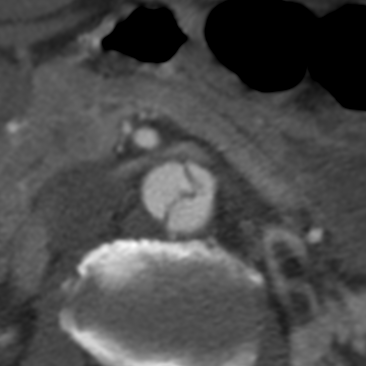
CT angiogram of the abdomen, axial slice.
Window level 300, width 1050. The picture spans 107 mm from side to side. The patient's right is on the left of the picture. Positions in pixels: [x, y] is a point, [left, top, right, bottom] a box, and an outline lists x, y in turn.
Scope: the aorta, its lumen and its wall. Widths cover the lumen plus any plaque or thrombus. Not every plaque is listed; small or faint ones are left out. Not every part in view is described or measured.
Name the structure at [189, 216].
False lumen of the abdominal aorta.
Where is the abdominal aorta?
[143, 161, 214, 232].
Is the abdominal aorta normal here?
Dissection, with two lumens.
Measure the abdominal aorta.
Measuring 22 by 20 mm.
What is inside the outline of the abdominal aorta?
True lumen: [164, 187], along the right anterior wall, near 440 HU. False lumen: outline [195, 164, 214, 178, 211, 213, 206, 213, 207, 222, 192, 232, 170, 232, 166, 222, 176, 205, 194, 197, 188, 170], on the left posterior side, about 430 HU.